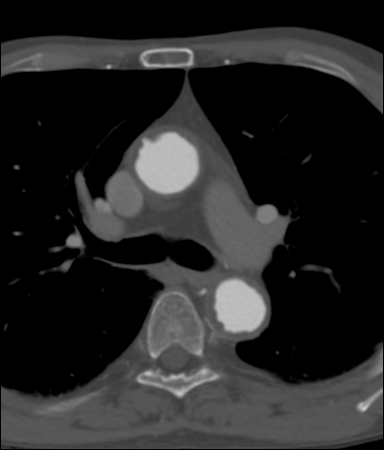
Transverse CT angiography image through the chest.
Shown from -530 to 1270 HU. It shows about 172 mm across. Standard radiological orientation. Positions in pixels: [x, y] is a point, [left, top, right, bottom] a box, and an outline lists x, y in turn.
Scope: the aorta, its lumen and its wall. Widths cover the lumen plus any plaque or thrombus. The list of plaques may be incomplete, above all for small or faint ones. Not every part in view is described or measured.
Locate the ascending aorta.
[131, 126, 203, 198].
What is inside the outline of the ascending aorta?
Lumen: outline [164, 132, 176, 132, 185, 138, 195, 147, 198, 156, 198, 173, 195, 179, 184, 189, 171, 194, 153, 191, 135, 171, 138, 150, 143, 145, 142, 139, 153, 141]. Non-calcified wall material: [134, 152], on the right side; [142, 186], on the right posterior side; [153, 133], along the anterior wall.
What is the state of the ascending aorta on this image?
No aneurysm, dissection or stenosis.
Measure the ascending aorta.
34 x 33 mm.
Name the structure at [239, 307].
Lumen of the descending thoracic aorta.
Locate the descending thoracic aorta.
[206, 276, 267, 338].
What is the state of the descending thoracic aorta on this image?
Single lumen, without aneurysm or stenosis.
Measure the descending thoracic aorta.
29 x 28 mm.
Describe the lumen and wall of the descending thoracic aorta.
Lumen: outline [231, 278, 242, 279, 250, 287, 255, 288, 266, 306, 263, 320, 251, 332, 228, 332, 216, 318, 213, 308, 216, 288, 222, 281]. Non-calcified wall material: outline [213, 284, 216, 284, 212, 305, 215, 318, 226, 332, 247, 332, 246, 338, 222, 335, 210, 323, 206, 313, 206, 295], on the right posterior side; outline [245, 278, 256, 281, 264, 289, 266, 296, 249, 285], on the left anterior side.